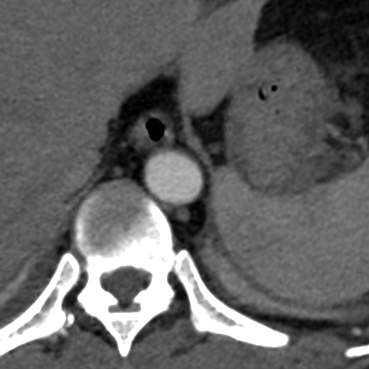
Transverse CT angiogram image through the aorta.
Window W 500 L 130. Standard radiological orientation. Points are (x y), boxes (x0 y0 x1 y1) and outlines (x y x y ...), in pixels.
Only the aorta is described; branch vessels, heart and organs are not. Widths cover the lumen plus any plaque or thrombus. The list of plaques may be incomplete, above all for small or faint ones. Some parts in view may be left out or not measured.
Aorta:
Aorta (146 154 200 202): not aneurysmal, dissected or narrowed. Contrast-filled lumen: near 210 HU.
Conclusion:
No aneurysm, dissection or stenosis here.